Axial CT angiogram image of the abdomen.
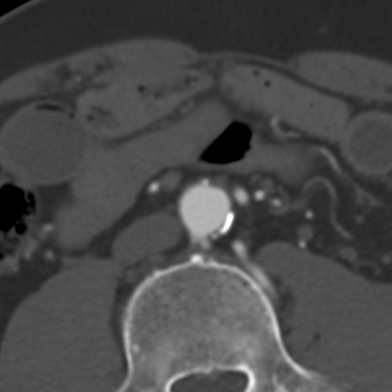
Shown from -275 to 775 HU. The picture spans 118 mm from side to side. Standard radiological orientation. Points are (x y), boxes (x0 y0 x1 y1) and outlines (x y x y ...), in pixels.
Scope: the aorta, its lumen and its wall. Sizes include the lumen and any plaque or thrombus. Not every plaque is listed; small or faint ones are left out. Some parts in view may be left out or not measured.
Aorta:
Abdominal aorta (180 179 232 243): no aneurysm, dissection or stenosis, measuring 19 by 16 mm. Contrast-filled lumen: outline (206 185 225 192 230 206 223 220 204 237 190 232 182 222 180 200 190 188). Wall calcification: (229 218), along the left posterior wall.
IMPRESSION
No aneurysm, dissection or stenosis here. Atherosclerosis, with aortic wall calcification.